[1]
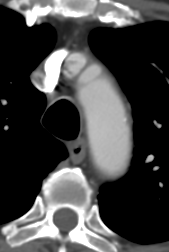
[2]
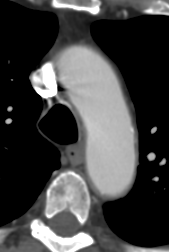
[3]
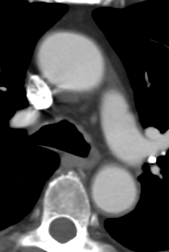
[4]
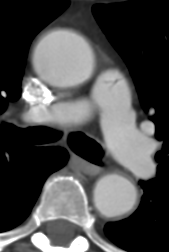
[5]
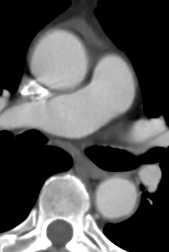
Consecutive axial CT angiogram images running from head to feet.
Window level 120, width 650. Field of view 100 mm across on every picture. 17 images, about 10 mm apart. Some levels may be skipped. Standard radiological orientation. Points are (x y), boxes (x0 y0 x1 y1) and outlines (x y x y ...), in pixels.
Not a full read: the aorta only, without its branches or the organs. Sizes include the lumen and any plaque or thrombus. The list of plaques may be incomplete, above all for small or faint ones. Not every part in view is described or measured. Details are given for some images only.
Image 3. Ascending aorta outline (58 33 82 36 91 42 99 52 101 57 101 75 95 85 82 89 63 88 52 83 44 75 39 59 40 48 49 36): borderline calibre; not dissected or narrowed, about 36 mm across. Descending thoracic aorta outline (106 167 121 169 128 174 133 182 133 200 122 210 104 210 93 198 94 181 98 174): no aneurysm, dissection or stenosis, 27 x 25 mm.
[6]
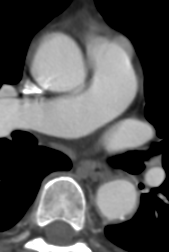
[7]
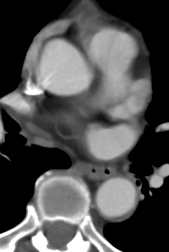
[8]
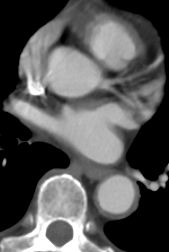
Image 6. Ascending aorta outline (54 35 66 36 73 42 80 53 83 81 69 91 54 91 47 88 32 72 33 62 38 50 45 41): no aneurysm, dissection or stenosis, 34 x 30 mm. Descending thoracic aorta outline (111 181 131 183 136 194 136 206 133 213 123 219 109 219 101 212 98 206 99 189): not aneurysmal, dissected or narrowed, diameter about 24 mm.
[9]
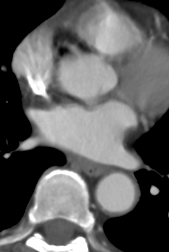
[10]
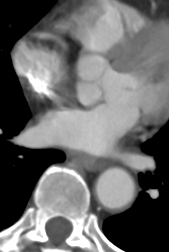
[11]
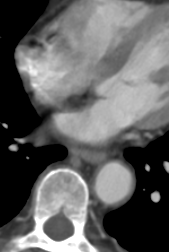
Image 10. Descending thoracic aorta outline (113 168 129 173 135 183 135 195 132 201 122 208 110 208 104 205 97 195 97 183 100 176): no aneurysm, dissection or stenosis, about 24 mm across.
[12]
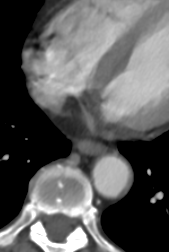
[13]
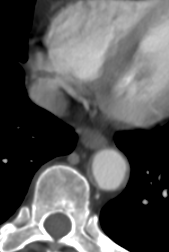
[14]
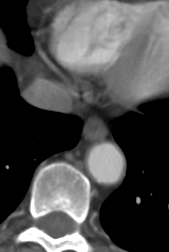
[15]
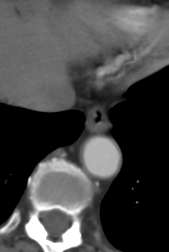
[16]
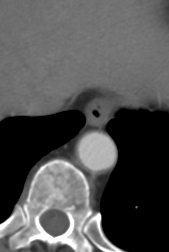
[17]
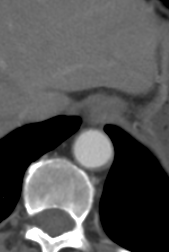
Image 13. Descending thoracic aorta outline (103 150 112 150 122 155 128 165 128 177 125 183 115 190 104 190 97 187 90 176 90 165 93 159): no aneurysm, dissection or stenosis, measuring 24 by 23 mm. Lumen: (108 168). Non-calcified plaque or thrombus: (126 176), on the left posterior side.
Conclusion:
Borderline calibre of the ascending aorta, seen on image 3. No dissection or stenosis on these images. Atherosclerosis, with non-calcified plaque or thrombus.